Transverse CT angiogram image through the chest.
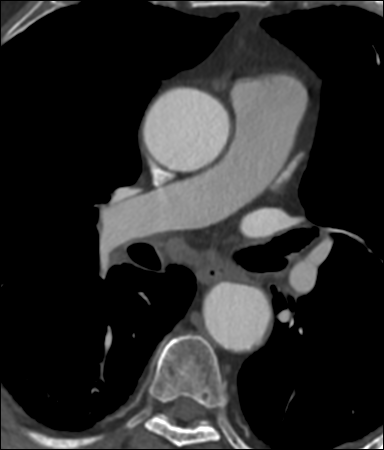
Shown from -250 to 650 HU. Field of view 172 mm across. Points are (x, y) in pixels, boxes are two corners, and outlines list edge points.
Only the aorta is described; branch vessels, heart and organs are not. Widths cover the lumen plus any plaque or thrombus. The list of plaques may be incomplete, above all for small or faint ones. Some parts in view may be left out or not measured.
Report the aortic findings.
Proximal ascending aorta (144, 89)-(227, 170): slightly wide (borderline), with no dissection or stenosis, diameter about 37 mm.
Descending aorta (204, 281)-(269, 350): mildly dilated, diameter about 31 mm.